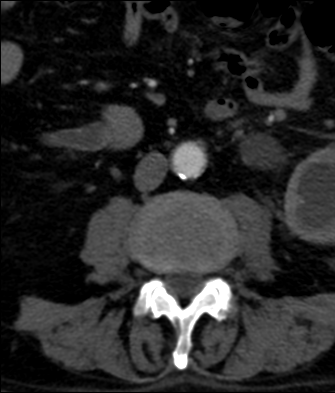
Axial CT angiogram image of the abdomen.
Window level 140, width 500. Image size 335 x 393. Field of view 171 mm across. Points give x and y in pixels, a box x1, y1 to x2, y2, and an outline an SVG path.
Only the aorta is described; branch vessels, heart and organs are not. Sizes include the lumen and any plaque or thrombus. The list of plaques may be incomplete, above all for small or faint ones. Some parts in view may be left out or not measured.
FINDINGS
Abdominal aorta x1=170 y1=140 x2=207 y2=178: not aneurysmal, dissected or narrowed, 20 x 19 mm. Lumen: outline M185 144L197 147L205 160L197 173L190 176L180 171L177 172V165L174 163V155Z. Non-calcified wall material: outline M182 140L198 141L206 149L207 158L203 157V153L197 146L190 143L178 147L171 156L172 149Z, on the anterior side, about 60 HU. Wall calcification: (x=182, y=176), on the posterior side.
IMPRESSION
No aneurysm, dissection or stenosis here. Atherosclerosis, with calcified plaque and non-calcified plaque or thrombus.